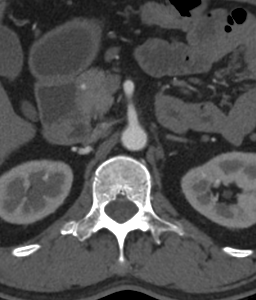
Transverse CT angiography image through the aorta.
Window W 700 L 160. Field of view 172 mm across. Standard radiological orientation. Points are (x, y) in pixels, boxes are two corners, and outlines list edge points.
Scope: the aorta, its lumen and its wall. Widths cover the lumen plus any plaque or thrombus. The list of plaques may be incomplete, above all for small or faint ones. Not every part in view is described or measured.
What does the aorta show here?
[{"segment": "aorta", "location": "outline (131, 121) (135, 121) (145, 134) (145, 143) (138, 149) (128, 148) (122, 140) (123, 133)", "finding": "normal", "size": "measuring 19 by 16 mm"}]